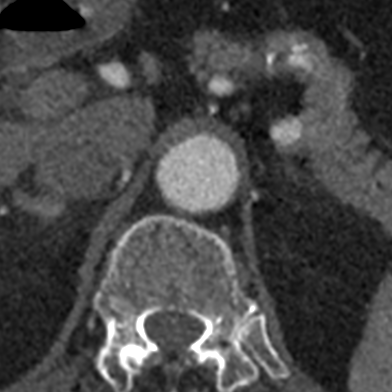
CT angiogram of the aorta, axial slice.
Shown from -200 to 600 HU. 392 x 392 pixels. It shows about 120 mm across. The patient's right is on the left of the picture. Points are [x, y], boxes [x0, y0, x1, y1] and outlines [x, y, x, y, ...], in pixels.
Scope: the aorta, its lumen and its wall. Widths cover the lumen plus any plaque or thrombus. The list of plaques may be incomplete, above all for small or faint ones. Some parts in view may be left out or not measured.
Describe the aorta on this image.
Aorta [159, 135, 235, 209]: no aneurysm, dissection or stenosis, diameter about 23 mm.